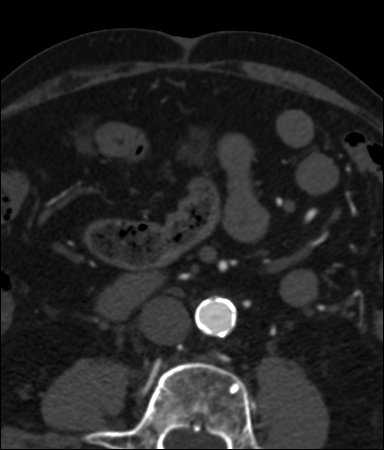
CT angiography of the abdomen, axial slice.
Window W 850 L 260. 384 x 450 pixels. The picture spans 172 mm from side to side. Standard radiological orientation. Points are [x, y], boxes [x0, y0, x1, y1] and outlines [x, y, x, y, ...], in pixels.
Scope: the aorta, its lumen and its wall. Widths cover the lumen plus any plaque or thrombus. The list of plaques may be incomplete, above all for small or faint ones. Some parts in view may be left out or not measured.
FINDINGS
Abdominal aorta [194, 297, 236, 336]: narrowed lumen (stenosis), measuring 20 by 18 mm. Contrast-filled lumen: outline [210, 305, 221, 305, 227, 309, 228, 322, 221, 329, 213, 329, 203, 319, 204, 309], taking 40% of the vessel's area. Calcified plaque: [227, 302], around most of the circumference.
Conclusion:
Stenosis of the abdominal aorta. Aortic wall calcification.